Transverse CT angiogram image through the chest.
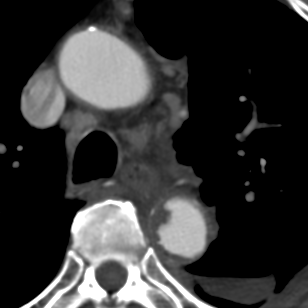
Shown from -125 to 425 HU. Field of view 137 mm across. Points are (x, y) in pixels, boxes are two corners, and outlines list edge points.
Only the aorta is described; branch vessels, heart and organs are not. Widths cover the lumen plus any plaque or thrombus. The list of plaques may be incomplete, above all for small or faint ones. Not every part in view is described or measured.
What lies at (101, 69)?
Lumen of the ascending aorta.
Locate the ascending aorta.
Outline (85, 26) (98, 28) (104, 34) (118, 40) (140, 61) (145, 87) (134, 101) (125, 105) (104, 107) (88, 99) (77, 98) (65, 83) (62, 77) (62, 53) (68, 41).
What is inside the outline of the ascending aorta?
Lumen: about 270 HU. Wall calcification: (91, 29), along the anterior wall.
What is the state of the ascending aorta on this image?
No aneurysm, dissection or stenosis.
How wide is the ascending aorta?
Short axis about 31 mm (oblique cut).
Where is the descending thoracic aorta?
Outline (174, 193) (188, 193) (194, 196) (208, 211) (213, 222) (213, 234) (208, 245) (189, 262) (175, 262) (161, 254) (149, 234) (149, 213) (152, 207) (160, 199).
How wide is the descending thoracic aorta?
Diameter about 30 mm.
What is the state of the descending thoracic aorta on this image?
Non-enhancing wall thickening beside the lumen.
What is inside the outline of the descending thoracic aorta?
Lumen: (185, 233), 55% of the cross-section, about 280 HU. Wall thickening: (160, 215), around most of the circumference, about 30 HU.